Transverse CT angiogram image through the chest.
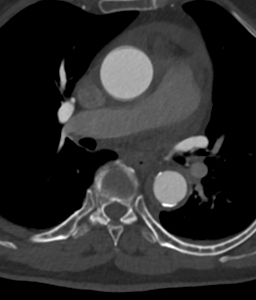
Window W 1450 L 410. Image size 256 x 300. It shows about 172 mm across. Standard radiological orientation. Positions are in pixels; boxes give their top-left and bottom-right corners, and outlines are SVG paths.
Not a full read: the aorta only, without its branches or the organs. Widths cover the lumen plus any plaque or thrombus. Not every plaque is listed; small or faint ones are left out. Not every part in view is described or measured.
Findings:
Ascending aorta x1=100 y1=46 x2=152 y2=99: slightly wide (borderline), with no dissection or stenosis, diameter about 36 mm.
Descending aorta x1=145 y1=165 x2=188 y2=210: no aneurysm, dissection or stenosis, 30 x 29 mm. Contrast-filled lumen: (x=170, y=188), near 600 HU. Non-calcified wall material: (x=150, y=191), on the right side, near 60 HU. Calcified plaque: (x=165, y=204), along the posterior wall.
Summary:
Borderline calibre of the ascending aorta. Calcified and non-calcified wall material.